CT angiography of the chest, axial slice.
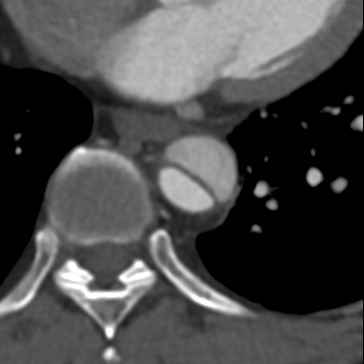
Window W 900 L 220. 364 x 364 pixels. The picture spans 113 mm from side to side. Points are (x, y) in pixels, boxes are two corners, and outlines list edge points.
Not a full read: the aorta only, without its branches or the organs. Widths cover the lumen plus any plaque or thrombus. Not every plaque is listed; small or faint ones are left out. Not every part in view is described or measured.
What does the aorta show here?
[{"segment": "descending aorta", "location": "(159, 137)-(234, 211)", "finding": "dissected, with a true and a false lumen", "size": "diameter about 24 mm", "true lumen": "outline (162, 167) (179, 169) (190, 182) (208, 191) (212, 206) (188, 211) (171, 203) (159, 187), along the right posterior wall", "false lumen": "(208, 160), on the left anterior side, near 320 HU"}]